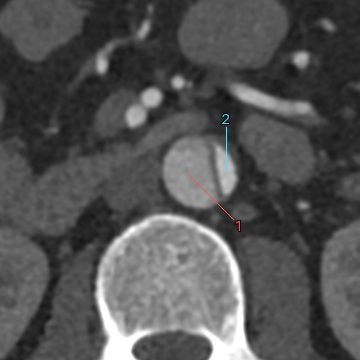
CT angiogram of the abdomen, axial slice.
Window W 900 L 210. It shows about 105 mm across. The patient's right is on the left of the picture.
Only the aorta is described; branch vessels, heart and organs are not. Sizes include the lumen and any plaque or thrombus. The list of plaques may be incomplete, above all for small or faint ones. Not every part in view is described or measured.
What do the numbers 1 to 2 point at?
1. False lumen of the abdominal aorta.
2. True lumen of the abdominal aorta.
Dissection of the abdominal aorta.